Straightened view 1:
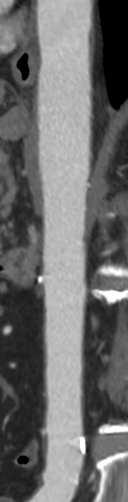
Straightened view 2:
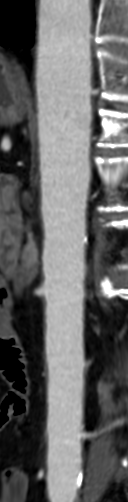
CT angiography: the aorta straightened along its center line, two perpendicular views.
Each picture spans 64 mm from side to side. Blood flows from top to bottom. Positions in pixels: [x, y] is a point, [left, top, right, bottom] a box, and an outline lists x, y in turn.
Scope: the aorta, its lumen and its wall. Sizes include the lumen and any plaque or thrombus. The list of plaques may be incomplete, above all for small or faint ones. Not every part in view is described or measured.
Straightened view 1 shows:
Aorta from the descending thoracic part to the abdominal part: [38, 0, 89, 501]
- finding: no aneurysm, dissection or stenosis
- size: up to about 24 mm wide on this picture
- calcified plaque: [82, 445]
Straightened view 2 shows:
Aorta from the descending thoracic part to the abdominal part: [37, 0, 92, 501]
- finding: single lumen, without aneurysm or stenosis
- size: greatest width here about 26 mm
- calcified plaque: [79, 479]
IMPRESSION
No aneurysm, dissection or stenosis here. Atherosclerosis, with calcified plaque.